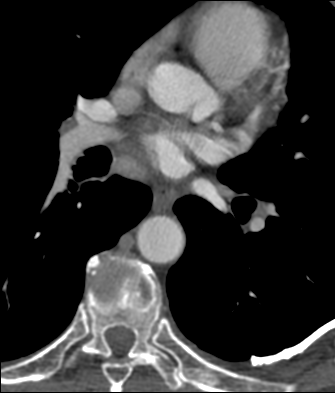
Axial CT angiogram image of the chest.
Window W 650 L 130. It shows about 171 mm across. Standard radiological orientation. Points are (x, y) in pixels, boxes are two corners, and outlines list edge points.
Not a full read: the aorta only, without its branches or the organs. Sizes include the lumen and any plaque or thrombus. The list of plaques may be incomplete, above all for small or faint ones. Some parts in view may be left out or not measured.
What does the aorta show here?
Descending thoracic aorta: (139, 217)-(181, 261)
- finding: not aneurysmal, dissected or narrowed
- size: diameter about 23 mm